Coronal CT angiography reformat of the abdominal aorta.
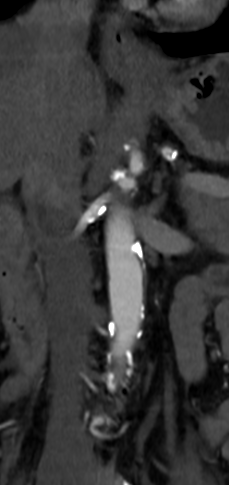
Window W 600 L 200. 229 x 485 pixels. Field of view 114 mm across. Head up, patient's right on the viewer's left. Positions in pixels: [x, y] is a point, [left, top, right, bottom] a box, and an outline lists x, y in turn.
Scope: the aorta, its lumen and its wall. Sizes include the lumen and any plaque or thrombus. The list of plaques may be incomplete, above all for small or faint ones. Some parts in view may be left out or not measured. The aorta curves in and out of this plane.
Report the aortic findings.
[{"segment": "abdominal aorta", "location": "[105, 220, 147, 384]", "finding": "single lumen, without aneurysm or stenosis", "size": "cut off-center by this plane", "lumen": "outline [114, 220, 129, 224, 133, 237, 129, 247, 135, 253, 142, 276, 141, 319, 130, 346, 119, 356, 114, 353, 119, 343, 117, 325, 112, 319, 108, 264, 108, 233]", "non-calcified plaque or thrombus": "[112, 341]; outline [121, 355, 126, 358, 125, 371, 114, 372, 112, 366, 115, 357, 119, 358]; outline [141, 265, 146, 268, 145, 296, 142, 295]", "wall calcification": "[111, 327]; [128, 354]; [138, 249]; [139, 334]; [142, 315]"}]